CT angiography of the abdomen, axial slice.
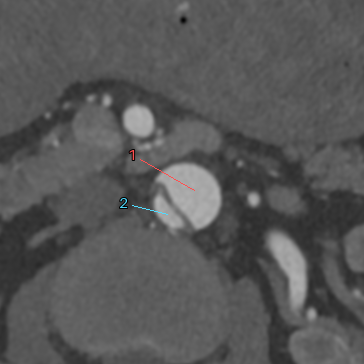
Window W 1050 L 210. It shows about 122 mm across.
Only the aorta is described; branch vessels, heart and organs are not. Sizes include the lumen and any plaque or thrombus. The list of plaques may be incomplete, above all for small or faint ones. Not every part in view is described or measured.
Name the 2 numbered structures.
1. False lumen of the abdominal aorta.
2. True lumen of the abdominal aorta.
Dissection of the abdominal aorta.